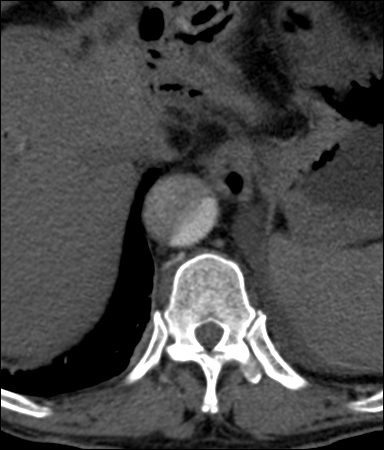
Transverse CT angiogram image through the chest.
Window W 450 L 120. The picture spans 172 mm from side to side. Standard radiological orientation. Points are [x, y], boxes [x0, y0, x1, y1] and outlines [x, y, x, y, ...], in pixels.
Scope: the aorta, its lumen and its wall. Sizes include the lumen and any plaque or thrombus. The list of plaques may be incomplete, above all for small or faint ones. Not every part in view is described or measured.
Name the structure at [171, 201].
False lumen of the descending aorta.
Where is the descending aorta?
Outline [174, 173, 191, 173, 201, 177, 210, 186, 215, 197, 212, 224, 197, 240, 190, 243, 168, 243, 158, 239, 149, 230, 144, 219, 144, 201, 149, 190, 160, 179].
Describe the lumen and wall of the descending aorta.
True lumen: [197, 228], on the left posterior side, about 180 HU. False lumen: outline [174, 173, 195, 174, 210, 188, 197, 209, 191, 216, 187, 216, 177, 229, 178, 233, 170, 242, 164, 242, 147, 227, 144, 219, 144, 201, 149, 190, 160, 179], on the right anterior side, near 80 HU.
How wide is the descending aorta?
Measuring 34 by 31 mm.
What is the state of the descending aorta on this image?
Dissected, with a true and a false lumen.